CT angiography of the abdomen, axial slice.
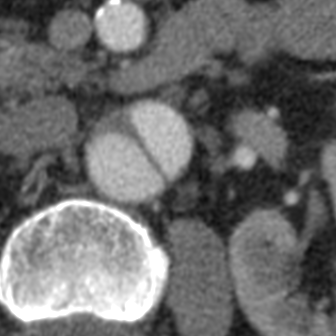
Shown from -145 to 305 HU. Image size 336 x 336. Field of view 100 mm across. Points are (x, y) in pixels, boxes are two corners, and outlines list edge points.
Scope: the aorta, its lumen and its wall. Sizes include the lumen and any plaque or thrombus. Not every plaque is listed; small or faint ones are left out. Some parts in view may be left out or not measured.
Aorta:
Abdominal aorta outline (139, 103) (166, 105) (185, 124) (189, 156) (153, 194) (144, 199) (119, 199) (94, 180) (87, 148) (110, 119): dissected, with a true and a false lumen, measuring 32 by 26 mm. True lumen: outline (139, 103) (166, 105) (185, 124) (189, 156) (172, 177) (145, 148) (131, 120) (130, 110), on the left anterior side, near 180 HU. False lumen: outline (107, 133) (136, 142) (162, 180) (153, 194) (144, 199) (120, 199) (108, 194) (94, 180) (87, 149) (97, 137), on the right posterior side, about 170 HU. Non-calcified plaque or thrombus: outline (124, 112) (131, 115) (129, 120) (139, 136) (136, 141) (119, 133) (100, 131) (110, 119), on the right anterior side, about 40 HU.
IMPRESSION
Dissection of the abdominal aorta.